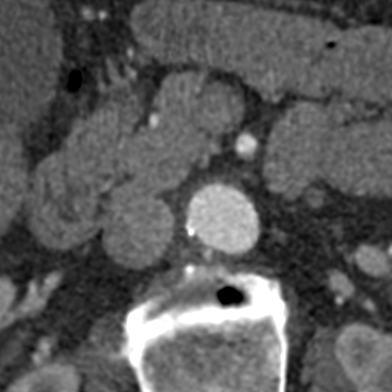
CT angiogram of the abdomen, axial slice.
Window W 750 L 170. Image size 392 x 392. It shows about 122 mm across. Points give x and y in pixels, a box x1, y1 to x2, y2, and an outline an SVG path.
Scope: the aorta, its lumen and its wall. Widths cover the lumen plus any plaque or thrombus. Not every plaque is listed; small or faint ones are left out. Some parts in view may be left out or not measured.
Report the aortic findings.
Abdominal aorta x1=186 y1=187 x2=256 y2=250: not aneurysmal, dissected or narrowed, 23 x 19 mm. Wall calcification: (x=191, y=231), on the right side.